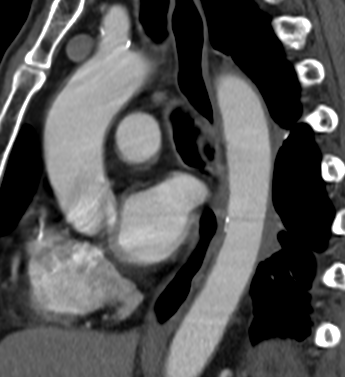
CT angiography, oblique sagittal view along the aortic arch.
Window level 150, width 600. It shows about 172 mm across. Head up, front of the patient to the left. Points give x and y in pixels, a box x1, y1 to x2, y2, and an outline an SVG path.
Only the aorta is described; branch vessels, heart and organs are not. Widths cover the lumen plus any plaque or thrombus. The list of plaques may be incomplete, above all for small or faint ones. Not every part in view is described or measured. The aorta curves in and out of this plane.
Aorta:
Aorta from the ascending part to the arch outline M104 51L137 54L146 65V70L131 95L111 115L103 131L100 143V168L104 174V183L101 186H56L55 179L51 178L47 171L48 152L45 133L47 120L54 103L51 100L59 96L78 69Z: no aneurysm, dissection or stenosis, greatest width here about 28 mm.
Descending aorta outline M229 76L239 79L253 92L266 125L267 141L273 148L266 248L259 263L250 270L217 341L199 370L193 376H168L175 337L206 288L212 272L207 267L217 252L224 227L226 138L218 92L220 80Z: not aneurysmal, dissected or narrowed, greatest width here about 24 mm. Non-calcified wall material: outline M224 226L227 227V233L222 248L218 252L216 263L213 268H210L214 254L218 251L221 229Z; (x=227, y=190); outline M268 192L271 193L270 228L267 230L266 247L260 255L259 263L254 266L260 244Z. Calcified plaque: (x=227, y=219).
Impression:
No aneurysm, dissection or stenosis here. Atherosclerosis, with calcified and non-calcified wall material.